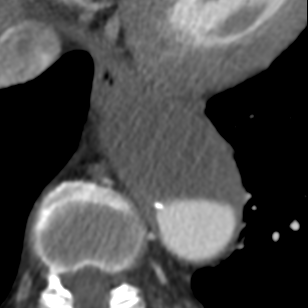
CT angiography of the chest, axial slice.
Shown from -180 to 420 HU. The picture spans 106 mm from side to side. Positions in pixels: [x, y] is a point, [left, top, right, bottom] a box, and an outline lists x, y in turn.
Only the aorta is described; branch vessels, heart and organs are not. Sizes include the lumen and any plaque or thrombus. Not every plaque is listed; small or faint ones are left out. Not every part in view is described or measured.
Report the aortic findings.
Descending aorta [104, 96, 239, 258]: dissection, cut lengthwise, about 33 mm wide. True lumen: outline [181, 200, 205, 200, 228, 206, 231, 210, 231, 234, 213, 254, 187, 258, 164, 241, 157, 211, 164, 204], about 260 HU. Non-calcified plaque or thrombus: [165, 151]. Wall calcification: [158, 205].